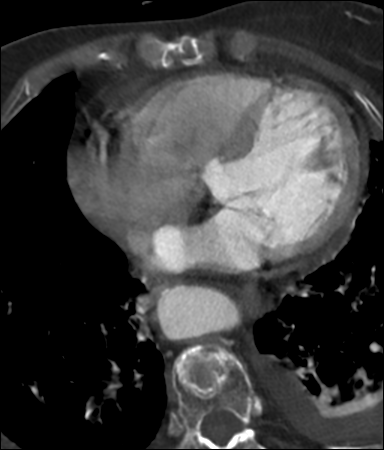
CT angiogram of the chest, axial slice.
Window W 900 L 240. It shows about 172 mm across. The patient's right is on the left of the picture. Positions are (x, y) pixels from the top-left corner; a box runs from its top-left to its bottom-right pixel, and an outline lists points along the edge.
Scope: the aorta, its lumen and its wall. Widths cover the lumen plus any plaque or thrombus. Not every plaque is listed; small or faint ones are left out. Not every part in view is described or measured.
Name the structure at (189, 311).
Contrast-filled lumen of the descending aorta.
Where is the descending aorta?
Outline (175, 287) (204, 288) (221, 294) (234, 306) (236, 321) (227, 327) (209, 330) (200, 335) (170, 338) (156, 318) (156, 311) (159, 305) (159, 291) (162, 288) (172, 290).
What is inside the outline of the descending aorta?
Contrast-filled lumen: about 400 HU.
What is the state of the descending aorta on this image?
Single lumen, without aneurysm or stenosis.
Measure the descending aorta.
About 23 mm wide, cut at a slant.